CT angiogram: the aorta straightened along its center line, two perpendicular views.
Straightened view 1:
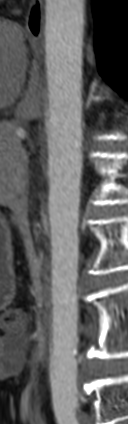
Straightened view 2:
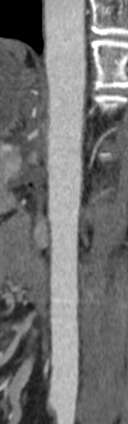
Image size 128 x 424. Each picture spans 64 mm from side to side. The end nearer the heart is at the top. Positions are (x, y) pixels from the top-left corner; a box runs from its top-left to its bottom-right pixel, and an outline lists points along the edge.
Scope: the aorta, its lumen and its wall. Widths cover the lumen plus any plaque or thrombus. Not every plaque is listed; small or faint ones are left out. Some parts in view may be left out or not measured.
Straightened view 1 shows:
Aorta from the descending thoracic part to the abdominal part (45, 0)-(83, 423): no aneurysm, dissection or stenosis, greatest width here about 18 mm.
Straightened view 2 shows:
Aorta from the descending thoracic part to the abdominal part (45, 0)-(87, 423): not aneurysmal, dissected or narrowed, up to about 19 mm wide on this picture.
IMPRESSION
No aneurysm, dissection or stenosis here.